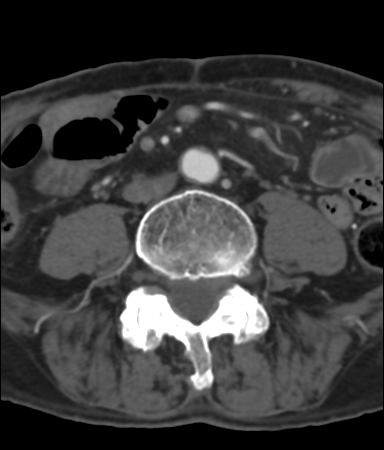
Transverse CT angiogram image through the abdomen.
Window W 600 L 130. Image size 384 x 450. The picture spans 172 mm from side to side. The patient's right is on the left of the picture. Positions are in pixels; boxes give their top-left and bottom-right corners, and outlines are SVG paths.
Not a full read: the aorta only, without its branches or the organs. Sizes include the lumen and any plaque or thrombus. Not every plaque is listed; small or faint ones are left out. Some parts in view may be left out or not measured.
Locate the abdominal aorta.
x1=182 y1=149 x2=218 y2=182.
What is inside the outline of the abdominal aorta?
Lumen: about 290 HU.
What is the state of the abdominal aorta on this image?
Single lumen, without aneurysm or stenosis.
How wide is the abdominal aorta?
About 14 mm wide, cut at a slant.